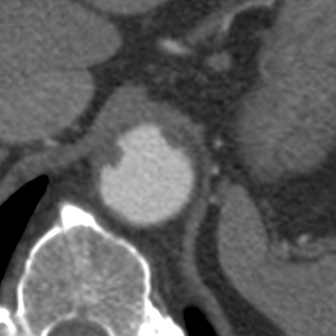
Axial CT angiogram image of the aorta.
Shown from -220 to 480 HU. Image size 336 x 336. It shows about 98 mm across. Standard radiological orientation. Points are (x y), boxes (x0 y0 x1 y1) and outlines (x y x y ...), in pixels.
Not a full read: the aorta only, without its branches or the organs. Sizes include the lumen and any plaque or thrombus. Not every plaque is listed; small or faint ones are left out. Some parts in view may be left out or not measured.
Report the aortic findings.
[{"segment": "aorta", "location": "(101 125 196 222)", "finding": "not aneurysmal, dissected or narrowed", "size": "diameter about 28 mm", "patent lumen": "(150 183)", "non-calcified wall material": "outline (114 140 123 148 121 162 116 167 103 168 103 153), on the right anterior side; outline (158 125 177 129 192 144 196 174 190 173 188 162 178 149 165 144), along the left anterior wall"}]